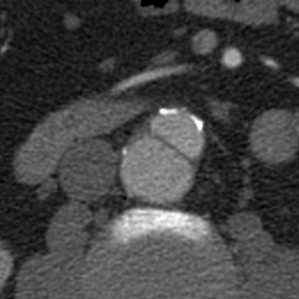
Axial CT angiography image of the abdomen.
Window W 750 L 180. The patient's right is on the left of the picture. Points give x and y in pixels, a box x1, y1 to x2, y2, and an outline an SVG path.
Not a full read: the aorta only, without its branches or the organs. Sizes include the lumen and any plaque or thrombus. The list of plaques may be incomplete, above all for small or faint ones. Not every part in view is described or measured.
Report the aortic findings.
Abdominal aorta: x1=119 y1=107 x2=203 y2=203
- finding: dissected, with a true and a false lumen
- true lumen: outline M168 112L185 114L201 133L203 143L196 157L175 150L152 136L149 128L152 119L156 114Z, on the left anterior side
- false lumen: outline M138 137H152L179 155L185 153L192 175L190 186L180 196L159 203L145 200V191L130 194L126 190L122 180V158L126 147Z, on the right posterior side, near 200 HU
- calcified plaque: (x=124, y=151), along the right wall; (x=199, y=124), on the left anterior side